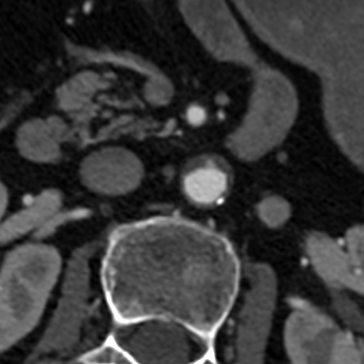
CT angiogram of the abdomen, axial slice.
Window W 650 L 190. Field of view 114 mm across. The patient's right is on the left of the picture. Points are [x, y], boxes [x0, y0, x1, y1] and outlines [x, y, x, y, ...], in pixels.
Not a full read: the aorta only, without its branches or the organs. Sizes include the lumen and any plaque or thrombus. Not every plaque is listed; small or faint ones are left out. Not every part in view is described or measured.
Findings:
Abdominal aorta [180, 154, 233, 207]: not aneurysmal, dissected or narrowed, measuring 17 by 17 mm. Lumen: outline [207, 163, 213, 163, 226, 175, 226, 190, 214, 203, 196, 203, 184, 191, 184, 177], about 330 HU. Non-calcified wall material: [201, 160], on the anterior side. Wall calcification: [220, 200], on the left posterior side.
Summary:
No aneurysm, dissection or stenosis here. Atherosclerosis, with calcified plaque and non-calcified plaque or thrombus.